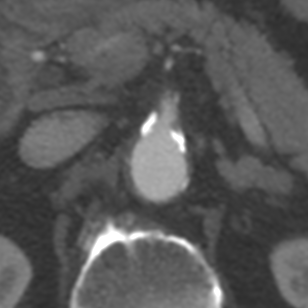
Transverse CT angiogram image through the abdomen.
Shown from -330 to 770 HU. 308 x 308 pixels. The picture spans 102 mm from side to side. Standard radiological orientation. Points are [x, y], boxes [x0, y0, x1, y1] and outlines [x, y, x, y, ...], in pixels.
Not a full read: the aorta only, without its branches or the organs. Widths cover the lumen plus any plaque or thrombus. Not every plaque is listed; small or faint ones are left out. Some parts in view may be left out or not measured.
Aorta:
Abdominal aorta [133, 116, 189, 198]: no aneurysm, dissection or stenosis, short axis about 19 mm (oblique cut). Patent lumen: outline [162, 118, 169, 119, 169, 133, 181, 153, 185, 177, 168, 196, 150, 198, 139, 189, 133, 177, 133, 157, 141, 137, 151, 134, 154, 124]. Calcified plaque: [146, 126], along the anterior wall; [180, 140], on the left anterior side.
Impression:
No aneurysm, dissection or stenosis here. Atherosclerosis, with aortic wall calcification.